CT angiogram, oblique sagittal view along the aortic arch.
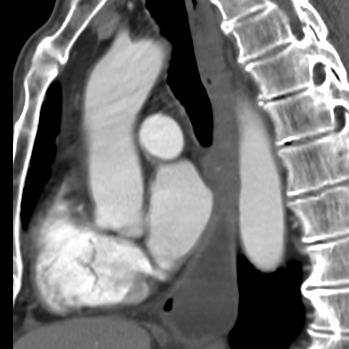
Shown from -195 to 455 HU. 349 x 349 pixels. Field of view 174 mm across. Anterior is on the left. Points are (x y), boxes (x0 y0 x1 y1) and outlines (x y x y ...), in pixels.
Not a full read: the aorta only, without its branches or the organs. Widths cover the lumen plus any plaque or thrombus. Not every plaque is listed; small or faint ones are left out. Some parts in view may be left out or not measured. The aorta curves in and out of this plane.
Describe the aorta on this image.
Aorta from the ascending part to the arch (83 39 163 186): single lumen, without aneurysm or stenosis, up to about 30 mm wide on this picture.
Descending thoracic aorta (237 104 287 270): single lumen, without aneurysm or stenosis, greatest width here about 22 mm.